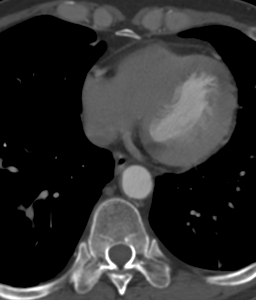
Axial CT angiography image of the chest.
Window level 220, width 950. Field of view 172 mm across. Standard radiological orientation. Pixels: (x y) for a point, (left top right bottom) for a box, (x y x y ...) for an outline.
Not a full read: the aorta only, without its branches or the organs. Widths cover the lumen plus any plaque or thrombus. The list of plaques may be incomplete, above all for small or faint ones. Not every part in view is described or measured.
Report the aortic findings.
Descending thoracic aorta (122 166 151 198): no aneurysm, dissection or stenosis, diameter about 22 mm. Patent lumen: about 330 HU.